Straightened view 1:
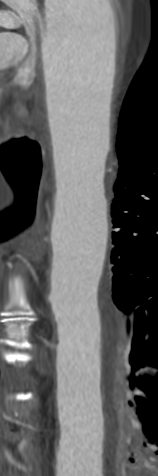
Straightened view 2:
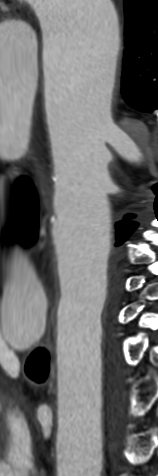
Straightened (curved planar) CT angiogram reformats of the aorta in two planes at right angles.
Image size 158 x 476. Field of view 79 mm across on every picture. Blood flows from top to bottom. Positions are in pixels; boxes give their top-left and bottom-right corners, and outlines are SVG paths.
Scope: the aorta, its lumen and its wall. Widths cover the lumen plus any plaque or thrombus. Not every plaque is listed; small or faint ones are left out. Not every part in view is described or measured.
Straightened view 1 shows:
Aorta from the ascending part to the descending thoracic part outline M41 0H114L118 9L108 106L117 127L115 151L102 174L111 255L105 290L112 310L99 321L107 324L98 339L101 475H58L60 342L47 279L56 169L47 139L42 39L34 33L44 18L34 8Z: slightly wide in the ascending part (borderline), with no dissection or stenosis, up to about 36 mm wide on this picture. Non-calcified plaque or thrombus: (x=58, y=427); outline M106 247L109 249L108 260L111 266L108 268L109 274L105 290L112 309L106 311L107 319L100 320L96 292Z; outline M110 118L115 128L113 138L115 149L113 160L106 162Z.
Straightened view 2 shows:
Aorta from the ascending part to the descending thoracic part outline M28 0H114L121 20L110 94L121 97L114 101L115 127L104 145L109 267L99 342V426L105 438L98 475H58V328L48 325L58 321L47 319L55 269L54 155L43 30Z: slightly wide in the ascending part (borderline), with no dissection or stenosis, greatest width here about 37 mm. Non-calcified plaque or thrombus: (x=54, y=307); (x=103, y=433). Calcified plaque: (x=55, y=179).
Summary:
Borderline calibre of the ascending aorta. Atherosclerosis, with calcified and non-calcified wall material.